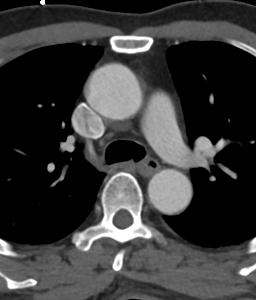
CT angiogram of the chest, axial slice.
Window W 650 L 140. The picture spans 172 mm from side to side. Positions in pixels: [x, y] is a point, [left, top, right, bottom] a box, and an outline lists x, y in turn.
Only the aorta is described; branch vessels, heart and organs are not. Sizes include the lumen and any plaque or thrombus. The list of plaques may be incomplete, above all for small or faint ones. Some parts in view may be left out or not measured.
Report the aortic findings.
[{"segment": "ascending aorta", "location": "[88, 68, 140, 118]", "finding": "borderline calibre; not dissected or narrowed", "size": "measuring 36 by 34 mm", "lumen": "about 260 HU"},
{"segment": "descending thoracic aorta", "location": "[149, 170, 190, 212]", "finding": "single lumen, without aneurysm or stenosis", "size": "29 x 28 mm"}]